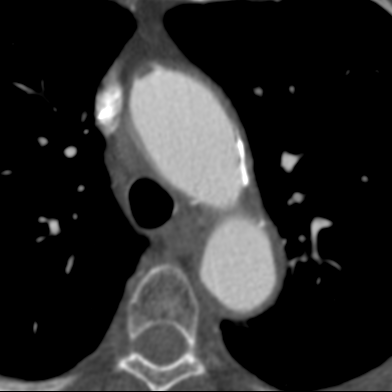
Axial CT angiography image of the upper chest.
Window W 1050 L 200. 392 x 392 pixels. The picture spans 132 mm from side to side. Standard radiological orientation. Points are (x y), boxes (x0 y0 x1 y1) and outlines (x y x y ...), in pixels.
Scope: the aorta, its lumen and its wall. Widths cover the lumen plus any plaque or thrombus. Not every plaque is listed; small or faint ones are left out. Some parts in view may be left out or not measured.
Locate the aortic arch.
Outline (155 59 194 71 212 89 242 137 250 185 236 205 268 225 282 261 274 295 254 311 229 313 203 295 201 263 221 215 211 205 191 203 166 180 133 127 129 79).
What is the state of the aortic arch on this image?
Not aneurysmal, dissected or narrowed.
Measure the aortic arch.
Seen along its length, about 30 mm in width.
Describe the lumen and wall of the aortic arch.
Contrast-filled lumen: near 450 HU. Non-calcified plaque or thrombus: (175 66); outline (202 286 224 305 223 309 215 307 203 295); outline (270 234 276 237 280 247 280 275 275 273). Wall calcification: (240 146).